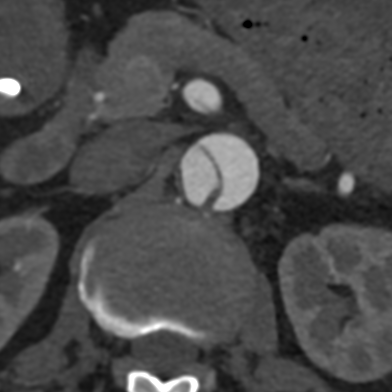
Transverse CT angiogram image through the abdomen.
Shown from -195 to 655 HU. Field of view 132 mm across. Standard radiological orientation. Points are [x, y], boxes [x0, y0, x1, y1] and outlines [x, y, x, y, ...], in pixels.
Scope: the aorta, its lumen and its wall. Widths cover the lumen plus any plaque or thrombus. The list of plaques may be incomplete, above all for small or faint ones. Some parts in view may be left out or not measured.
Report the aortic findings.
Abdominal aorta [182, 134, 257, 209]: dissection, 26 x 26 mm. True lumen: outline [205, 136, 210, 140, 203, 153, 215, 164, 219, 186, 211, 190, 203, 203, 193, 203, 186, 196, 182, 182, 182, 157], along the right wall. False lumen: [237, 164], on the left side, about 370 HU.